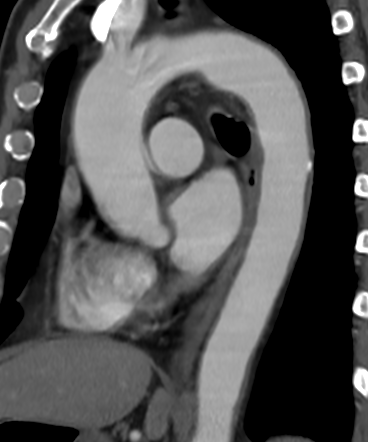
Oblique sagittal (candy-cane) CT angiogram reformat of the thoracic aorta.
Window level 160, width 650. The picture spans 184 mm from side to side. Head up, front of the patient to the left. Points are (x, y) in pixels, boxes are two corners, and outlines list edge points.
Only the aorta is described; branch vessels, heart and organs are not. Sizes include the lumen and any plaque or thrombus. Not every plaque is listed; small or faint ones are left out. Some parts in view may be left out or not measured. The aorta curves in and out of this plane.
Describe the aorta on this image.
Aorta from the ascending part to the descending thoracic part outline (203, 33) (239, 35) (274, 55) (293, 81) (311, 135) (311, 186) (300, 236) (260, 341) (249, 353) (227, 441) (194, 440) (203, 356) (258, 221) (264, 148) (253, 109) (199, 69) (167, 79) (140, 123) (151, 187) (91, 187) (75, 144) (80, 91) (105, 48): not aneurysmal, dissected or narrowed, greatest width here about 33 mm. Non-calcified plaque or thrombus: outline (239, 392) (242, 393) (242, 399) (238, 407) (237, 421) (234, 427) (230, 427) (232, 409); outline (245, 368) (248, 369) (247, 379) (245, 388) (241, 390) (240, 385); outline (308, 173) (311, 174) (311, 186) (307, 206) (303, 210) (304, 186). Calcified plaque: (309, 165).